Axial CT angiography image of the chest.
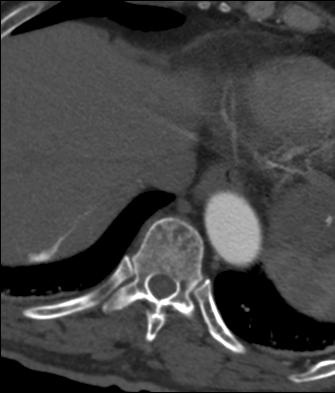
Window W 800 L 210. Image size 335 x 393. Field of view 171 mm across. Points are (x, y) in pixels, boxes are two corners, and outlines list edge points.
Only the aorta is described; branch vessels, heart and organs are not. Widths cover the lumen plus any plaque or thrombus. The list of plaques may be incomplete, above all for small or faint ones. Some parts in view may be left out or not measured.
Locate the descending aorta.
Outline (219, 194) (232, 194) (240, 198) (251, 209) (257, 221) (258, 248) (249, 261) (227, 260) (219, 253) (210, 238) (206, 222) (208, 203).
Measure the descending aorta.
Short axis about 25 mm (oblique cut).
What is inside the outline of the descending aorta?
Lumen: near 350 HU.
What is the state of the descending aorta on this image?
Single lumen, without aneurysm or stenosis.